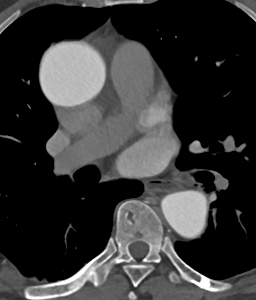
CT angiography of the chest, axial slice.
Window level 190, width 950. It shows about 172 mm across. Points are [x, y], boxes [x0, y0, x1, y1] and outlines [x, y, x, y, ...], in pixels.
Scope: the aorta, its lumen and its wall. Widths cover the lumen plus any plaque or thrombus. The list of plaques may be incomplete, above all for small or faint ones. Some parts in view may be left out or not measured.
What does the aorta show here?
Proximal ascending aorta [40, 42, 104, 106]: wider than usual, about 44 mm across. Lumen: about 410 HU.
Descending thoracic aorta [161, 191, 206, 237]: wider than usual, 33 x 30 mm.